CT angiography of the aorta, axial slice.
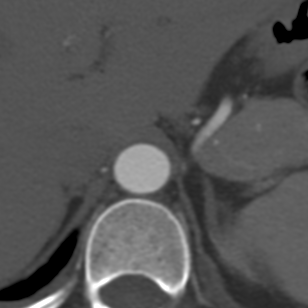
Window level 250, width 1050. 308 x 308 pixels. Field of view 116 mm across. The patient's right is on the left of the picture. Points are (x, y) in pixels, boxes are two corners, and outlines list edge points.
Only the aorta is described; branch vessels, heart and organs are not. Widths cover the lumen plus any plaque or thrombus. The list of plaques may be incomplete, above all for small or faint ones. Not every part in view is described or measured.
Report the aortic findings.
Aorta (114, 144)-(170, 192): no aneurysm, dissection or stenosis, 22 x 18 mm. Contrast-filled lumen: near 410 HU.